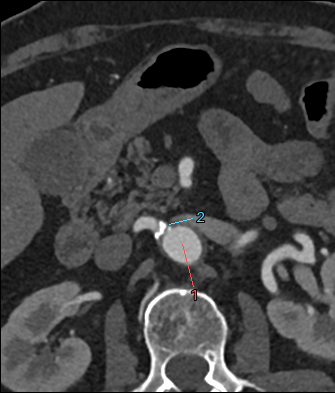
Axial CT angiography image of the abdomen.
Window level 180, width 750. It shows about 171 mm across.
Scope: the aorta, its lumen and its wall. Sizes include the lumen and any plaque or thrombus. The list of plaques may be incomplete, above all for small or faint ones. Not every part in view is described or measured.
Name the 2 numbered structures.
1. Patent lumen of the abdominal aorta.
2. Wall calcification in the abdominal aorta.
No aneurysm, dissection or stenosis here. Atherosclerosis, with calcified plaque.